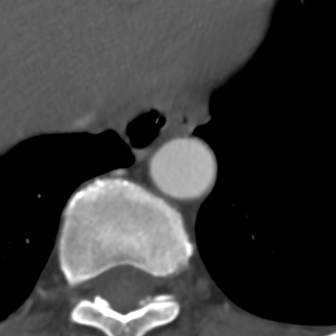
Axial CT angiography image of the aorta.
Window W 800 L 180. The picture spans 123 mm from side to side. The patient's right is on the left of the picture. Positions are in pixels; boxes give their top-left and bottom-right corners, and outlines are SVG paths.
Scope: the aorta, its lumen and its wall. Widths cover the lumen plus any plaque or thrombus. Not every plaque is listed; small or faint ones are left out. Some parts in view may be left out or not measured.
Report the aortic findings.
Aorta x1=151 y1=139 x2=214 y2=204: not aneurysmal, dissected or narrowed, diameter about 24 mm. Non-calcified wall material: (x=186, y=201), on the posterior side.